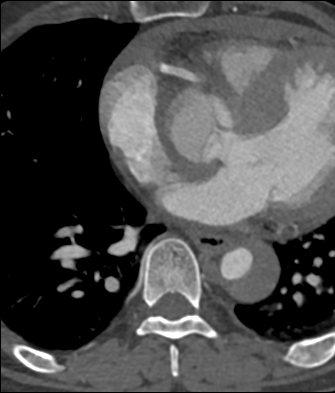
CT angiogram of the chest, axial slice.
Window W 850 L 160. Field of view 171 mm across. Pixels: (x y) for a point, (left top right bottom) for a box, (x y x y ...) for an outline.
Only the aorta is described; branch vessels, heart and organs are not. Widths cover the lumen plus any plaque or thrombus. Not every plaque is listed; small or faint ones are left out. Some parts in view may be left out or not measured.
Findings:
Descending thoracic aorta outline (241 241 261 242 277 258 277 282 261 298 237 298 224 287 221 281 221 259 232 245): dissection, about 30 mm across. True lumen: outline (240 248 248 250 252 256 249 268 240 277 224 277 221 272 224 256), on the right anterior side, near 320 HU. False lumen: (260 278), around most of the circumference, near 70 HU.
IMPRESSION
Dissection of the descending thoracic aorta.